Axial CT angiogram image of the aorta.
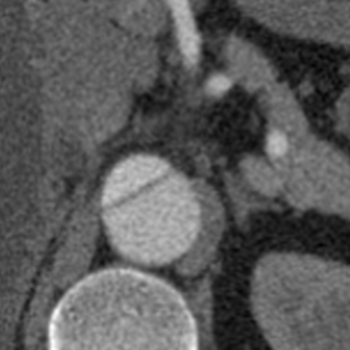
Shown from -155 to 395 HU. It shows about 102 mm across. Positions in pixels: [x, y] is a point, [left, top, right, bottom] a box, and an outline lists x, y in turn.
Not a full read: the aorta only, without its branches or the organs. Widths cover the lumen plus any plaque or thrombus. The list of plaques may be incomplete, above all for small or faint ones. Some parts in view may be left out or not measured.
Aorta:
Aorta outline [134, 157, 163, 161, 186, 184, 198, 206, 195, 236, 179, 254, 167, 259, 139, 259, 123, 252, 114, 243, 104, 219, 107, 177, 123, 161]: dissection, with two lumens, measuring 31 by 27 mm. True lumen: outline [134, 157, 163, 161, 167, 169, 116, 202, 104, 204, 107, 177, 123, 161], along the right anterior wall, near 230 HU. False lumen: outline [175, 176, 183, 182, 179, 187, 191, 193, 191, 201, 198, 206, 198, 215, 190, 213, 186, 217, 198, 220, 195, 236, 187, 234, 188, 245, 167, 259, 142, 259, 123, 252, 114, 243, 105, 220, 108, 211], along the left posterior wall, near 210 HU.
IMPRESSION
Dissection of the aorta.